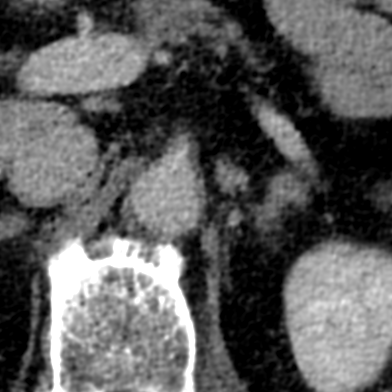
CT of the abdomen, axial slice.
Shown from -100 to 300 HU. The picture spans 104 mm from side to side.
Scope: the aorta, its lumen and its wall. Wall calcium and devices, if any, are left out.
Aortic parts shown: abdominal aorta.
Conclusion:
This is a venous-phase CT. Attenuation in the aorta is near 150 HU. No aneurysm or dissection.